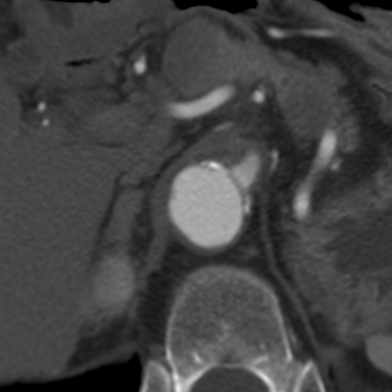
CT angiography of the aorta, axial slice.
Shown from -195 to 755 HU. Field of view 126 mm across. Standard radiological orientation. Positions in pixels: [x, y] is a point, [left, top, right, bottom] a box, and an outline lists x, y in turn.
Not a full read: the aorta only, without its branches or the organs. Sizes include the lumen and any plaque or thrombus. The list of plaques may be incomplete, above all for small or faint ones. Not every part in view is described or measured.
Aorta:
Aorta [167, 160, 251, 246]: not aneurysmal, dissected or narrowed, diameter about 28 mm. Patent lumen: about 420 HU.
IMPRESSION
No aneurysm, dissection or stenosis here.